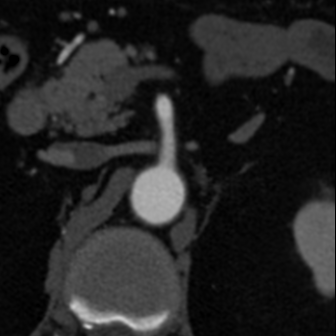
Axial CT angiography image of the abdomen.
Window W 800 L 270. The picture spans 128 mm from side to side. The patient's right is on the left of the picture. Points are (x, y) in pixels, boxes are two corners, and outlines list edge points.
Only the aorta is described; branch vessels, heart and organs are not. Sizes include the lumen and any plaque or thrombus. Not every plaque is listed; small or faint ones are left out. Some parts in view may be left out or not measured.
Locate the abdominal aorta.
(131, 163)-(184, 223).
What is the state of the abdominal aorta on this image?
No aneurysm, dissection or stenosis.
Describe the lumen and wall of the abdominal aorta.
Contrast-filled lumen: near 400 HU.
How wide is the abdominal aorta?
Measuring 24 by 20 mm.